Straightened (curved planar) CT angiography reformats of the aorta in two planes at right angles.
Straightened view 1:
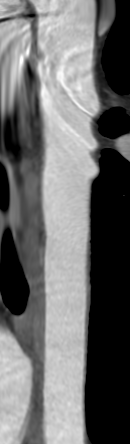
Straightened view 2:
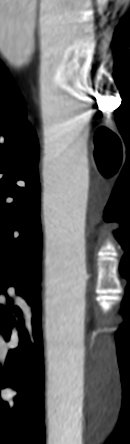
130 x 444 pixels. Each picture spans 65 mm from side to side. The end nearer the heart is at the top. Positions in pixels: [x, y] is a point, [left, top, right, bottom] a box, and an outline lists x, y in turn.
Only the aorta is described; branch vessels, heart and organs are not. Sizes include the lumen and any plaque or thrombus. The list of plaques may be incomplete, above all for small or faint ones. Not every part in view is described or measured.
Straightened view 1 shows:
Aorta from the ascending part to the descending thoracic part [28, 0, 97, 443]: no aneurysm, dissection or stenosis, greatest width here about 28 mm.
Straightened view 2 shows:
Aorta from the ascending part to the descending thoracic part [36, 0, 96, 443]: no aneurysm, dissection or stenosis, greatest width here about 28 mm.
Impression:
No aneurysm, dissection or stenosis here.